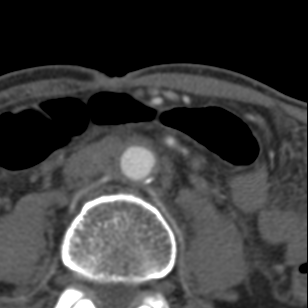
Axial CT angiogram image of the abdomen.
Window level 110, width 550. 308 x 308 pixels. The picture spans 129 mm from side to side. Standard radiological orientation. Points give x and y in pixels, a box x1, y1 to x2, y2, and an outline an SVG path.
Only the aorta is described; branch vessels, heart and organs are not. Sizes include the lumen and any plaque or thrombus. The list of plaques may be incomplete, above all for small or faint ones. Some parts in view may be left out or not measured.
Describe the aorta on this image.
Abdominal aorta: x1=118 y1=144 x2=158 y2=187
- finding: not aneurysmal, dissected or narrowed
- size: diameter about 18 mm
- lumen: outline M130 146L148 149L155 159L152 171L141 181L127 177L121 169V156Z
- non-calcified plaque or thrombus: outline M123 174L131 180L140 181L142 187L125 183L121 179Z, along the posterior wall, about 50 HU